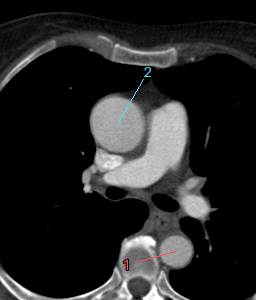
CT angiography of the chest, axial slice.
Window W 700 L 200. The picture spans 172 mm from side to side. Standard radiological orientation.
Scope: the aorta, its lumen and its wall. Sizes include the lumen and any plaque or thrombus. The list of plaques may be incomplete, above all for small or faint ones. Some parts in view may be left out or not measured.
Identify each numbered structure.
1. Contrast-filled lumen of the descending thoracic aorta.
2. Contrast-filled lumen of the ascending aorta.
Borderline calibre of the ascending aorta.